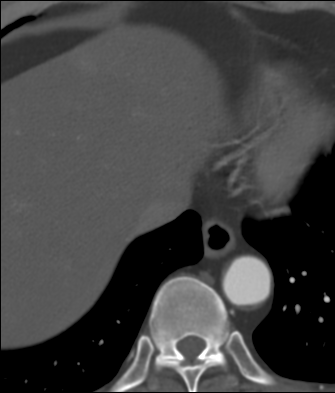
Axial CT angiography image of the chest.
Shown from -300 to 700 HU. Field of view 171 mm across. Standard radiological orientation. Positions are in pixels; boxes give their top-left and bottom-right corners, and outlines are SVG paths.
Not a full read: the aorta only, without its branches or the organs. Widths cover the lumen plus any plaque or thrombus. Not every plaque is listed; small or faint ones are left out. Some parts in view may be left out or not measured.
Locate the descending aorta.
x1=220 y1=255 x2=270 y2=308.
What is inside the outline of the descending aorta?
Lumen: about 420 HU. Non-calcified plaque or thrombus: (x=250, y=306), on the posterior side.
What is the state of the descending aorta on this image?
Single lumen, without aneurysm or stenosis.
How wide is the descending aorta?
About 27 mm across.